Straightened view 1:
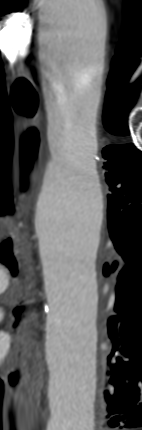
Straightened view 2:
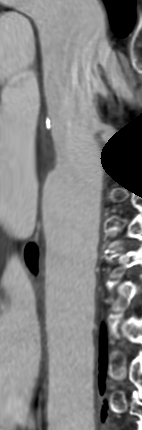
CT angiography: the aorta straightened along its center line, two perpendicular views.
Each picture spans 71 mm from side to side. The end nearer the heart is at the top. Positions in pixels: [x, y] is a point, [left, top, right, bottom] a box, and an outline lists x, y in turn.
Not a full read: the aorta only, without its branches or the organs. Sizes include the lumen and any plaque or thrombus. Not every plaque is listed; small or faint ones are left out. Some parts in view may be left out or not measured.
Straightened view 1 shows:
Aorta from the ascending part to the descending thoracic part [34, 0, 106, 429]: single lumen, without aneurysm or stenosis, greatest width here about 34 mm. Non-calcified wall material: outline [46, 153, 49, 153, 51, 158, 44, 171, 41, 172], about 40 HU. Wall calcification: [46, 309]; [97, 158].
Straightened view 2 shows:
Aorta from the ascending part to the descending thoracic part [24, 0, 111, 429]: single lumen, without aneurysm or stenosis, greatest width here about 33 mm. Non-calcified wall material: [43, 242]; [49, 161]. Wall calcification: [48, 122].
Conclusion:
No aneurysm, dissection or stenosis here. Atherosclerosis, with calcified plaque and non-calcified plaque or thrombus.